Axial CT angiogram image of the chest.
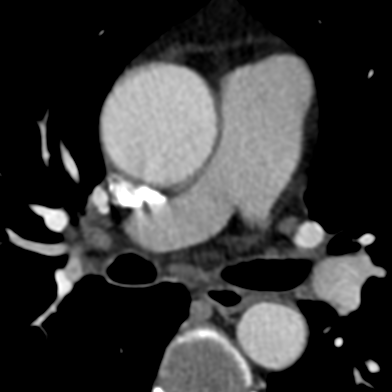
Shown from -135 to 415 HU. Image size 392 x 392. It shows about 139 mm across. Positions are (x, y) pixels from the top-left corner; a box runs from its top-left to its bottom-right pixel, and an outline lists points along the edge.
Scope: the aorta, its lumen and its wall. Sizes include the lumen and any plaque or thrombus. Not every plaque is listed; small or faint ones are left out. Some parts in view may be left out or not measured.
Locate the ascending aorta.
(102, 66)-(215, 182).
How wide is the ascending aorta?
Diameter about 41 mm.
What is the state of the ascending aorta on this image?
Mildly dilated; no dissection or stenosis.
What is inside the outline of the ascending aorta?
Contrast-filled lumen: about 270 HU.
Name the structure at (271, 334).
Contrast-filled lumen of the descending aorta.
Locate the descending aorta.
(239, 303)-(304, 366).
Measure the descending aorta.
24 x 22 mm.
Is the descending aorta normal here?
Not aneurysmal, dissected or narrowed.
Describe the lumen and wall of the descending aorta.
Contrast-filled lumen: near 270 HU.